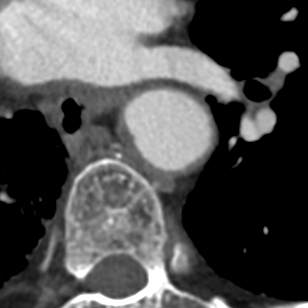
Axial CT angiogram image of the chest.
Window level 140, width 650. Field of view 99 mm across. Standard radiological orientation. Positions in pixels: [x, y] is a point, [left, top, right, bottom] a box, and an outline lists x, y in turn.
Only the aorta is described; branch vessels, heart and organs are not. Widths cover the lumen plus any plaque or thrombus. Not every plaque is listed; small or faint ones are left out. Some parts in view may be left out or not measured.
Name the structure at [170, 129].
Patent lumen of the descending thoracic aorta.
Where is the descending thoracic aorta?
[119, 82, 215, 177].
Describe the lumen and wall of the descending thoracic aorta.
Patent lumen: outline [149, 90, 181, 92, 208, 117, 209, 144, 201, 156, 183, 168, 163, 170, 155, 166, 134, 143, 124, 111, 129, 102], about 310 HU. Non-calcified plaque or thrombus: outline [120, 118, 125, 120, 139, 153, 155, 167, 177, 171, 195, 163, 196, 168, 178, 177, 156, 177, 140, 170, 126, 156, 119, 140], along the right posterior wall; outline [155, 82, 183, 84, 205, 105, 200, 106, 181, 91, 153, 89], on the anterior side.
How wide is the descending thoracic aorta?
31 x 30 mm.
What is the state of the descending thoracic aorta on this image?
Wider than usual; no dissection or stenosis.